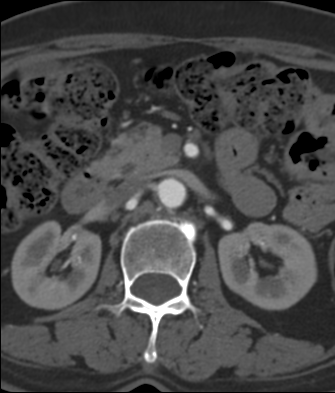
Transverse CT angiography image through the abdomen.
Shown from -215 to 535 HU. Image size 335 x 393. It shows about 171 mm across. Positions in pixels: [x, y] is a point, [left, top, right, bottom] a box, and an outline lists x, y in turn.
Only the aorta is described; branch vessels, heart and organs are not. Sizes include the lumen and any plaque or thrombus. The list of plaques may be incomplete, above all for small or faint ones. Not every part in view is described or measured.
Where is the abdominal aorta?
[157, 178, 185, 207].
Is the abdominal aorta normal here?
Not aneurysmal, dissected or narrowed.
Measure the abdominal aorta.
Measuring 16 by 14 mm.
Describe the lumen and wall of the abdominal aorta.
Contrast-filled lumen: about 340 HU.